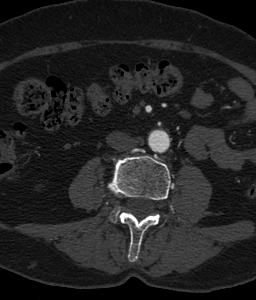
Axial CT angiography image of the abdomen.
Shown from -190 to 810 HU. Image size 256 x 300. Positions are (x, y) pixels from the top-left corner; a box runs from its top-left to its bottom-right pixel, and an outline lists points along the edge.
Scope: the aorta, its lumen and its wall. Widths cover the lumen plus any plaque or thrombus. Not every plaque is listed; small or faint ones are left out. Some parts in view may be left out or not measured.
FINDINGS
Abdominal aorta outline (157, 130) (163, 131) (167, 135) (169, 141) (167, 148) (159, 153) (156, 153) (149, 144) (149, 137) (151, 133): single lumen, without aneurysm or stenosis. Patent lumen: near 490 HU.
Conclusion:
No aneurysm, dissection or stenosis here.